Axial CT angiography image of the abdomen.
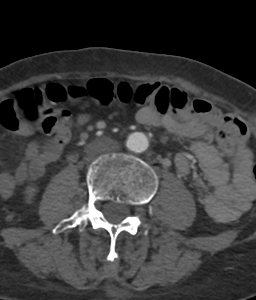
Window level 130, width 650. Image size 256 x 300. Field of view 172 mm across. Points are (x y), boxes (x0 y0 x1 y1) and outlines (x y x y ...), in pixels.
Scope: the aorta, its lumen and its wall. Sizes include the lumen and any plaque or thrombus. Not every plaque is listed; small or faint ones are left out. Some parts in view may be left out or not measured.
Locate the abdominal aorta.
Outline (135 132 142 133 148 141 147 147 138 153 130 152 125 146 126 138).
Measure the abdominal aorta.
Diameter about 15 mm.
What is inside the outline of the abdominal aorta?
Contrast-filled lumen: near 250 HU.
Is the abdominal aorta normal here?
No aneurysm, dissection or stenosis.